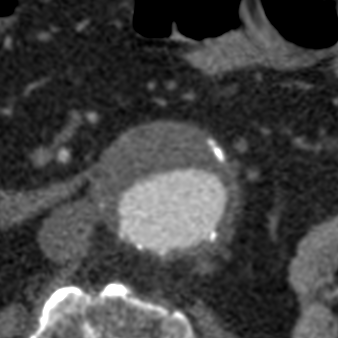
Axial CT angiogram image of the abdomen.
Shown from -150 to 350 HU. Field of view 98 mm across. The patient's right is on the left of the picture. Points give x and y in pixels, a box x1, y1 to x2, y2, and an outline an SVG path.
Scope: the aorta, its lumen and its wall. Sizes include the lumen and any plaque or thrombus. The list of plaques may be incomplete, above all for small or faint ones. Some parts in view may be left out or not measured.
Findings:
Abdominal aorta x1=100 y1=124 x2=232 y2=256: aneurysmal dilatation, about 39 mm across. Patent lumen: outline M174 170L213 174L225 191L223 212L209 226V238L158 254L125 232L118 203L138 181Z, on the posterior side, about 200 HU. Non-calcified wall material: (x=155, y=150), along the anterior wall; (x=175, y=252), on the posterior side. Wall calcification: (x=218, y=152), on the left anterior side.
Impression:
Aneurysm of the abdominal aorta. Calcified plaque and non-calcified plaque or thrombus.